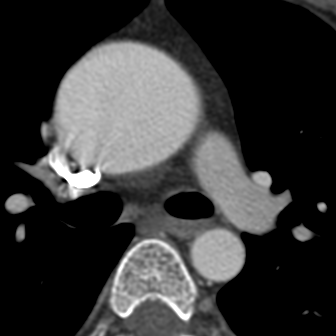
Transverse CT angiogram image through the chest.
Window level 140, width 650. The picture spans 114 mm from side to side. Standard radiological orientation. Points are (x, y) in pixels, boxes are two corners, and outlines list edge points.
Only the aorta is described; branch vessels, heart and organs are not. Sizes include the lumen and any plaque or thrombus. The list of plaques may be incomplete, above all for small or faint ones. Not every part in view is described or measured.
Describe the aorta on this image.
Ascending aorta (53, 41)-(199, 173): aneurysmal dilatation, 50 x 44 mm.
Descending aorta (190, 229)-(242, 281): single lumen, without aneurysm or stenosis, diameter about 18 mm.